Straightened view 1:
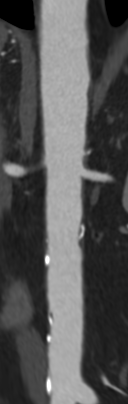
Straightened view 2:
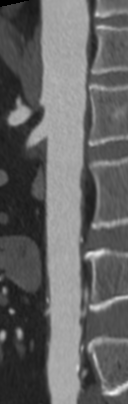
CT angiography: the aorta straightened along its center line, two perpendicular views.
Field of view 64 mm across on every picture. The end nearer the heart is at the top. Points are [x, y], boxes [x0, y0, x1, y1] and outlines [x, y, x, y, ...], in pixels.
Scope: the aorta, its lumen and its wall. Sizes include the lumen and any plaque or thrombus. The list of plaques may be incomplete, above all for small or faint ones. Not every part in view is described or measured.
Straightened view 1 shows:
Aorta from the descending thoracic part to the abdominal part [40, 0, 93, 403]: no aneurysm, dissection or stenosis, greatest width here about 24 mm. Non-calcified plaque or thrombus: [81, 243]. Calcified plaque: [47, 259]; [48, 385]; [49, 338]; [51, 321].
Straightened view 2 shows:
Aorta from the descending thoracic part to the abdominal part [41, 0, 88, 403]: not aneurysmal, dissected or narrowed, up to about 23 mm wide on this picture. Non-calcified plaque or thrombus: [82, 322]. Calcified plaque: [77, 367].
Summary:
No aneurysm, dissection or stenosis here. Atherosclerosis, with calcified and non-calcified wall material.